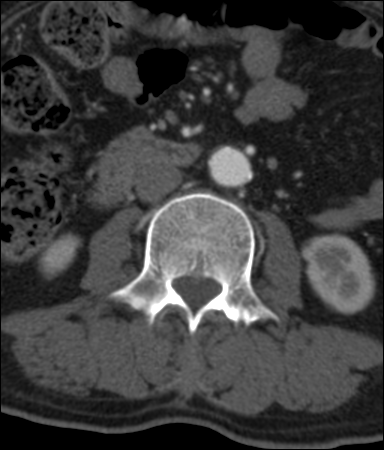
Transverse CT angiography image through the abdomen.
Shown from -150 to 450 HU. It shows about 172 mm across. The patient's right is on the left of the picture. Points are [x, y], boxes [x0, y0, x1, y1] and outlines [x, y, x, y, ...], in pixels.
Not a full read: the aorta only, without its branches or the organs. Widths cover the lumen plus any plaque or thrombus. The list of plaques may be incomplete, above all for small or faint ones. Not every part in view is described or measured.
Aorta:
Abdominal aorta [210, 147, 248, 185]: not aneurysmal, dissected or narrowed, measuring 18 by 16 mm.
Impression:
No aneurysm, dissection or stenosis here.